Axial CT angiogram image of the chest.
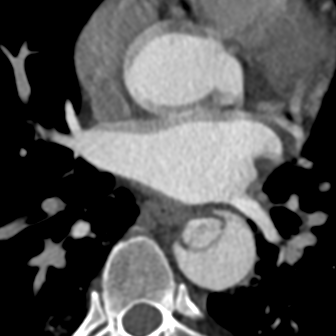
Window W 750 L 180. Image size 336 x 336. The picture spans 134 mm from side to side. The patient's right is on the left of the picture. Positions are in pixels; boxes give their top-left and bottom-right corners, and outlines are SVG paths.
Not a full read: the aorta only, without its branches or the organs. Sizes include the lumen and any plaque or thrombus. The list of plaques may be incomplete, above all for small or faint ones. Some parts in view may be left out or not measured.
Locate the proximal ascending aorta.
x1=125 y1=33 x2=239 y2=111.
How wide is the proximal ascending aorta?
Short axis about 30 mm (oblique cut).
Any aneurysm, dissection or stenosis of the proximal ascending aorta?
Single lumen, without aneurysm or stenosis.
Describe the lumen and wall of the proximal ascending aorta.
Patent lumen: about 390 HU.
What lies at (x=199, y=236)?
True lumen of the descending thoracic aorta.
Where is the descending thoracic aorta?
x1=176 y1=211 x2=254 y2=288.
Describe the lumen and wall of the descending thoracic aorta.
True lumen: (x=199, y=236), on the right anterior side, near 320 HU. False lumen: (x=224, y=264), about 340 HU.
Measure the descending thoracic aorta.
Measuring 31 by 30 mm.
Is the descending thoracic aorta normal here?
Dissection, with two lumens.
The ascending aorta is spared here and on the rest of the scan: Stanford type B.